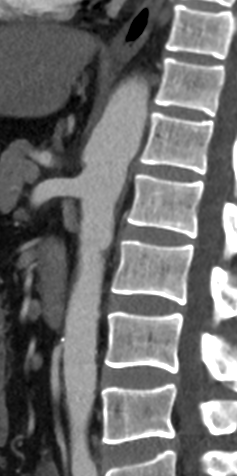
CT angiography of the abdomen, sagittal view.
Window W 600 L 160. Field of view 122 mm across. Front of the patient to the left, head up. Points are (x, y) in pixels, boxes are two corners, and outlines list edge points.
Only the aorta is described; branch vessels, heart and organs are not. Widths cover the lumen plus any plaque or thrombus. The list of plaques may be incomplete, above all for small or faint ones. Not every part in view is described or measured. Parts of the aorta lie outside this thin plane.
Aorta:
Aorta from the diaphragm to the abdominal part outline (129, 81) (146, 86) (146, 115) (139, 145) (127, 163) (113, 205) (110, 242) (100, 252) (93, 399) (85, 428) (73, 428) (63, 376) (64, 342) (60, 341) (80, 272) (83, 209) (82, 198) (75, 193) (75, 179) (86, 167) (84, 151) (105, 109): not aneurysmal, dissected or narrowed, greatest width here about 24 mm. Calcified plaque: (63, 339).
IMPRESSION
No aneurysm, dissection or stenosis here. Atherosclerosis, with calcified plaque.